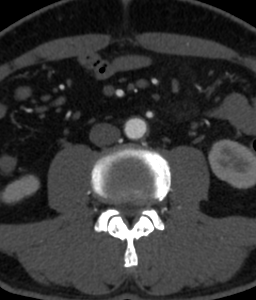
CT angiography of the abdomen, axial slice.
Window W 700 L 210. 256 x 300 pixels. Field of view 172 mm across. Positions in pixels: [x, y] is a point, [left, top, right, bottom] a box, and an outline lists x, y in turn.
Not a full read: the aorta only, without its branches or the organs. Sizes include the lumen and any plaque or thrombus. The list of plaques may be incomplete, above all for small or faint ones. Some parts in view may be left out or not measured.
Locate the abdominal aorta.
[124, 115, 148, 139].
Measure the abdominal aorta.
About 17 mm across.
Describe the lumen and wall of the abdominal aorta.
Lumen: outline [134, 118, 142, 120, 146, 127, 142, 136, 138, 138, 131, 138, 125, 132, 127, 121], about 330 HU.
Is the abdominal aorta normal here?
No aneurysm, dissection or stenosis.